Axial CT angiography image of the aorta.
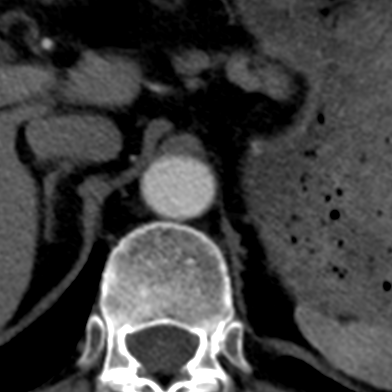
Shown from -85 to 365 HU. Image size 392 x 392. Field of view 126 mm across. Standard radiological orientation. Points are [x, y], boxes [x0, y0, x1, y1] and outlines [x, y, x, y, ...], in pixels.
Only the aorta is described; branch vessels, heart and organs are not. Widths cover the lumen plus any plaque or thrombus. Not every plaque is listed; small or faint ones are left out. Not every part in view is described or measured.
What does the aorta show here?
[{"segment": "aorta", "location": "outline [165, 159, 201, 165, 212, 178, 210, 198, 197, 214, 167, 216, 148, 201, 144, 176, 155, 163]", "finding": "not aneurysmal, dissected or narrowed", "size": "measuring 22 by 19 mm", "patent lumen": "about 210 HU"}]